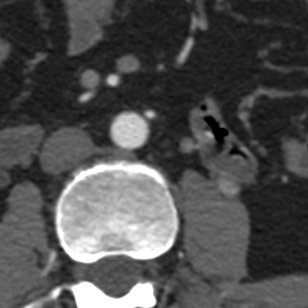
Transverse CT angiogram image through the abdomen.
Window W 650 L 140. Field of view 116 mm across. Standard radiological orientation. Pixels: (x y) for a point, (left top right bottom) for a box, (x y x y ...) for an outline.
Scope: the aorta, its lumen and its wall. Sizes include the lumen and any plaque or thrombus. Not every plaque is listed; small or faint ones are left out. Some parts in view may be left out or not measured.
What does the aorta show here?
Abdominal aorta: (114 116 145 147)
- finding: unremarkable
- size: about 12 mm across